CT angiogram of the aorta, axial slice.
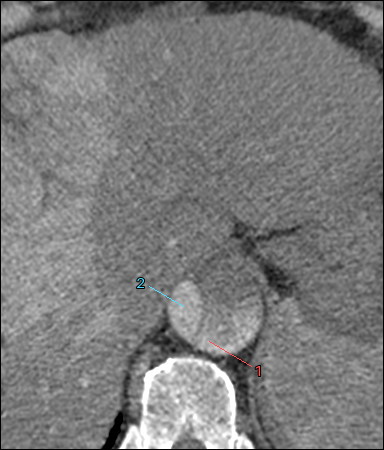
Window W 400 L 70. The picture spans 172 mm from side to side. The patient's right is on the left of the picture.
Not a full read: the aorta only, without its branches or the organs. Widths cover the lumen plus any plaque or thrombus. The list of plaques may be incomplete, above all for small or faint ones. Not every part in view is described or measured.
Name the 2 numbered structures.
1. False lumen of the aorta.
2. True lumen of the aorta.
Aneurysm with dissection of the aorta.